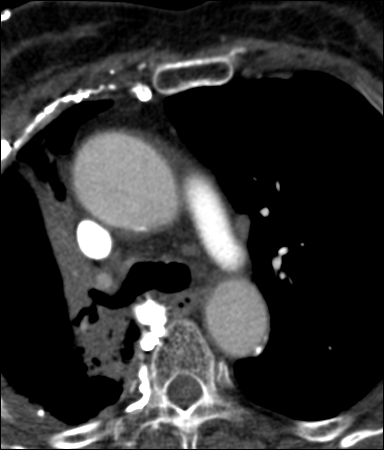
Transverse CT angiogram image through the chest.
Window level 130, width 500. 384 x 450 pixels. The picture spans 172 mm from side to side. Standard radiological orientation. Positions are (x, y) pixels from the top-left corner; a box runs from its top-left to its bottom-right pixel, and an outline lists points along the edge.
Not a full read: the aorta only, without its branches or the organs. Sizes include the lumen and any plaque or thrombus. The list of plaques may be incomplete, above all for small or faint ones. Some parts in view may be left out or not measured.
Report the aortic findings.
[{"segment": "ascending aorta", "location": "(75, 134)-(176, 230)", "finding": "slightly wide (borderline), with no dissection or stenosis", "size": "about 39 mm wide, cut at a slant", "patent lumen": "near 200 HU"},
{"segment": "descending aorta", "location": "(207, 281)-(273, 359)", "finding": "not aneurysmal, dissected or narrowed", "size": "about 29 mm wide, cut at a slant", "patent lumen": "near 180 HU", "wall calcification": "(258, 350), along the left posterior wall"}]